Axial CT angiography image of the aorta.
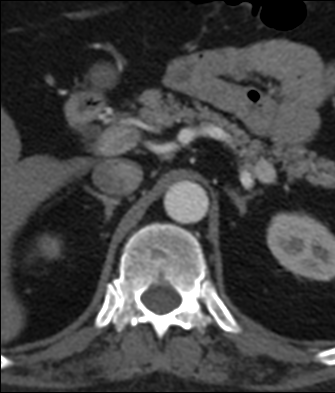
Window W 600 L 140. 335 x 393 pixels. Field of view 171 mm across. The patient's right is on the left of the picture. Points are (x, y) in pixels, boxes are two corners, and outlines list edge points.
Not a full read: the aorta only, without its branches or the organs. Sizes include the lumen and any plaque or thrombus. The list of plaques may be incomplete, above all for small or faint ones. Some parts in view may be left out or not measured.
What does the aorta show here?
Aorta: (165, 182)-(206, 222)
- finding: unremarkable
- size: diameter about 21 mm